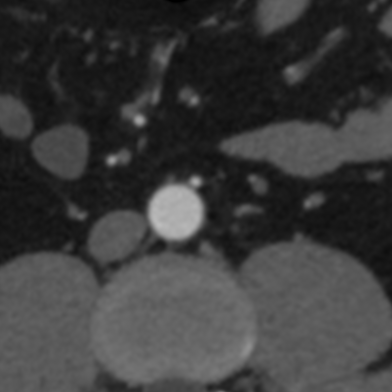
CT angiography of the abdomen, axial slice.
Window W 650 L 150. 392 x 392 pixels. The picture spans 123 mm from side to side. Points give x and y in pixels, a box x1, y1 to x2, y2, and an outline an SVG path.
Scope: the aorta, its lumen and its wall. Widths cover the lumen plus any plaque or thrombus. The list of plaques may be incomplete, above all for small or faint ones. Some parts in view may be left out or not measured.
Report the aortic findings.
Abdominal aorta x1=150 y1=188 x2=200 y2=236: unremarkable, measuring 16 by 15 mm.